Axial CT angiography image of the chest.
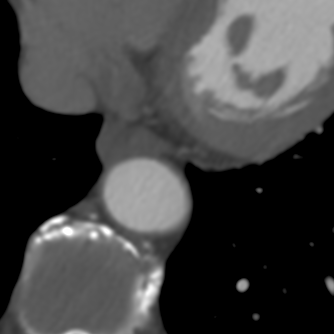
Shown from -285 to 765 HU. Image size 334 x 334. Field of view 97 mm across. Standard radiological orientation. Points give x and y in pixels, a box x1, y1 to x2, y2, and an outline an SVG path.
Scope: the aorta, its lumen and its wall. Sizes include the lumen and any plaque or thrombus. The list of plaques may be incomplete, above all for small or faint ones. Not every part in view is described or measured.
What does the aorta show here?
[{"segment": "descending aorta", "location": "x1=104 y1=161 x2=184 y2=231", "finding": "single lumen, without aneurysm or stenosis", "size": "measuring 24 by 20 mm"}]